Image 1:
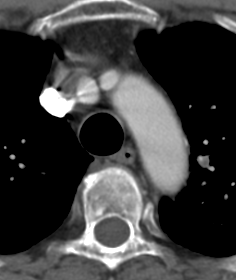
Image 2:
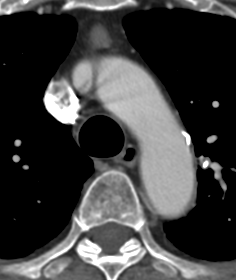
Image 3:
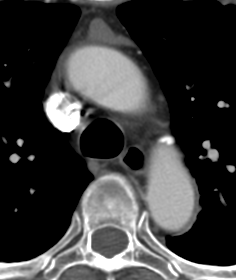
CT angiogram of the aorta, axial stack going downward.
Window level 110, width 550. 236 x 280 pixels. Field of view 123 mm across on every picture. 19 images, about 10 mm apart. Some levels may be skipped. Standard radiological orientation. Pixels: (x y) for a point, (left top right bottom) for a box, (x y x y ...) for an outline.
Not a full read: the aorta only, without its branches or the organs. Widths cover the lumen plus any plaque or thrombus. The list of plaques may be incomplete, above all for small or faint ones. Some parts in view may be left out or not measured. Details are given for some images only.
Image 1. Aortic arch outline (126 77 139 78 162 99 179 131 183 149 183 167 180 179 170 188 159 185 153 179 145 165 141 146 134 132 114 103 114 94 118 90 118 84): single lumen, without aneurysm or stenosis, cut lengthwise, about 22 mm wide.
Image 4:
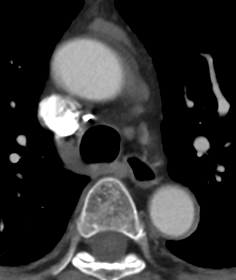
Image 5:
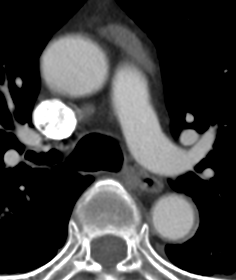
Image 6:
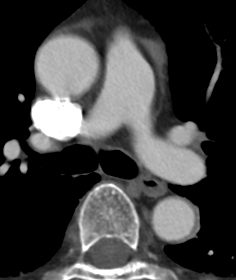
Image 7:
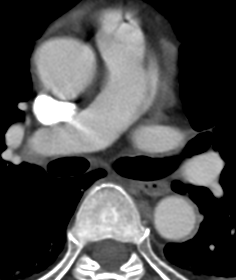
Image 6. Proximal ascending aorta (37 37 95 97): single lumen, without aneurysm or stenosis, about 31 mm across. Descending thoracic aorta (153 197 197 241): no aneurysm, dissection or stenosis, about 23 mm across.
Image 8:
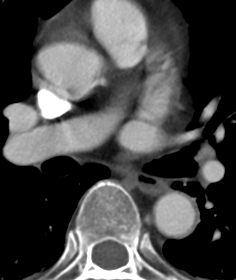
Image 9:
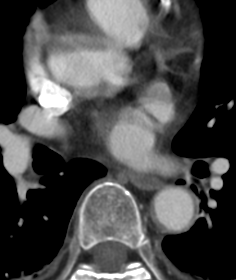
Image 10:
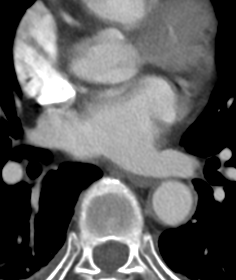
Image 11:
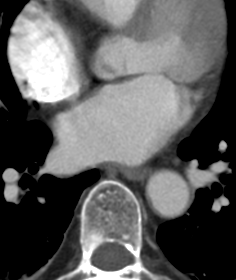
Image 11. Descending thoracic aorta (149 173 187 214): single lumen, without aneurysm or stenosis, measuring 23 by 20 mm.
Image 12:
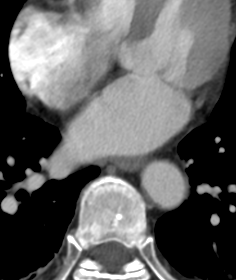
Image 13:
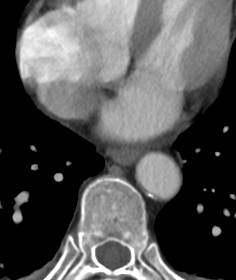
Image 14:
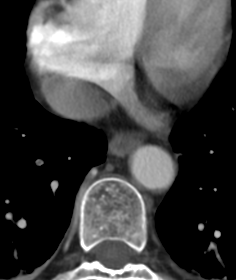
Image 13. Descending thoracic aorta (139 154 176 196): no aneurysm, dissection or stenosis, 24 x 19 mm. Calcified plaque: (150 195), on the posterior side.
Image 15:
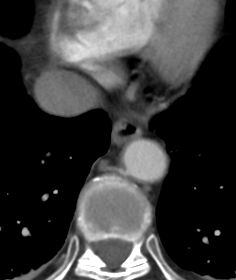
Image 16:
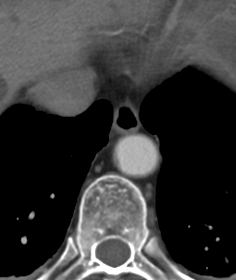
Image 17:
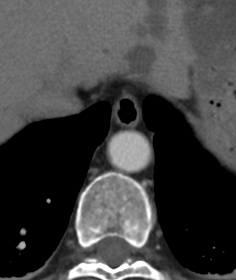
Image 15. Descending thoracic aorta (125 141 163 179): not aneurysmal, dissected or narrowed, 22 x 19 mm.
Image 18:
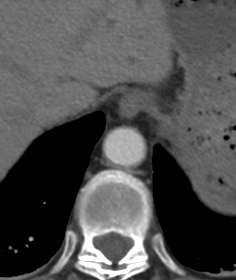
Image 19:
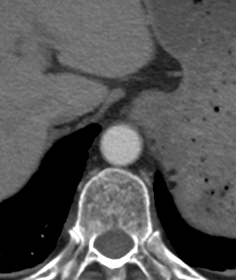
Image 19. Aorta (103 127 139 163): no aneurysm, dissection or stenosis, about 19 mm across.
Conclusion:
No aneurysm, dissection or stenosis on these images. Atherosclerosis, with calcified plaque and non-calcified plaque or thrombus.